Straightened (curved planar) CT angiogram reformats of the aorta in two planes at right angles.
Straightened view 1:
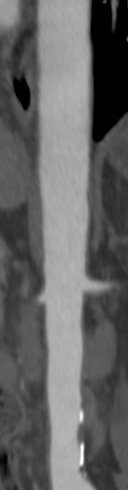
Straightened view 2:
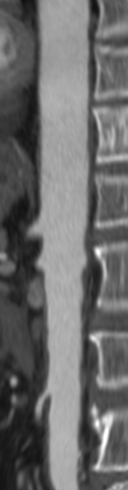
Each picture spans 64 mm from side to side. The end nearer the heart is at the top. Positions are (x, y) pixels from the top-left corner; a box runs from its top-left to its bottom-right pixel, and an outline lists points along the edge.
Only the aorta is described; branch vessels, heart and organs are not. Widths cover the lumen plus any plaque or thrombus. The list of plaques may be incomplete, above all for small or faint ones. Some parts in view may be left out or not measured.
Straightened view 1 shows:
Aorta from the descending thoracic part to the abdominal part (39, 0)-(89, 489): not aneurysmal, dissected or narrowed, up to about 24 mm wide on this picture. Non-calcified wall material: outline (78, 426) (82, 427) (85, 440) (81, 444) (77, 441). Calcified plaque: (81, 416); (81, 461).
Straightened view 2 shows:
Aorta from the descending thoracic part to the abdominal part (39, 0)-(87, 489): single lumen, without aneurysm or stenosis, greatest width here about 24 mm.
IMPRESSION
No aneurysm, dissection or stenosis here. Atherosclerosis, with calcified and non-calcified wall material.